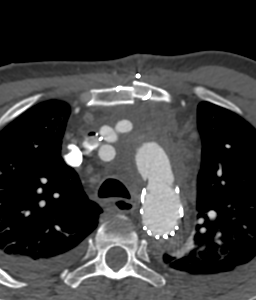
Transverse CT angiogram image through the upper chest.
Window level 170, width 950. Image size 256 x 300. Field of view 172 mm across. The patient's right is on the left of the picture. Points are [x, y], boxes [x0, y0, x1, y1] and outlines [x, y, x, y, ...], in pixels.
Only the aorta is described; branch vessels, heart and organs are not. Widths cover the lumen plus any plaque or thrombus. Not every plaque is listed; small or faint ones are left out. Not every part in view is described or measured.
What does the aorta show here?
Aortic arch: outline [143, 124, 158, 125, 170, 137, 182, 155, 186, 174, 190, 221, 183, 240, 176, 247, 168, 250, 160, 250, 152, 247, 143, 235, 142, 215, 144, 209, 142, 201, 135, 191, 129, 177, 125, 162, 124, 142]
- finding: dissection
- size: cut lengthwise, about 38 mm wide
- true lumen: outline [146, 142, 155, 142, 166, 154, 173, 175, 172, 187, 182, 204, 177, 210, 177, 225, 154, 234, 153, 227, 142, 222, 142, 203, 147, 201, 145, 195, 150, 184, 138, 171, 135, 160, 137, 148], about 380 HU
- non-calcified wall material: [153, 133], about 50 HU
A stent is in place; its struts show as bright spots around the lumen.